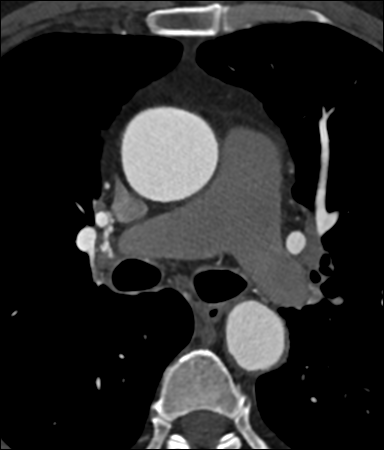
Axial CT angiography image of the chest.
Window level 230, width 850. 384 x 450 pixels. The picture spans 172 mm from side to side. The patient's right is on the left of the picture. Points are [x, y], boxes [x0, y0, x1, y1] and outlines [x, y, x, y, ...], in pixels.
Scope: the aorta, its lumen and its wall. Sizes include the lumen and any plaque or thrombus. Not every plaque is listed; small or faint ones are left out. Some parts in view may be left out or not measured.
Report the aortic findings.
Ascending aorta: [123, 108, 216, 200]
- finding: wider than usual
- size: 43 x 42 mm
- lumen: near 450 HU
Descending thoracic aorta: [227, 302, 284, 371]
- finding: no aneurysm, dissection or stenosis
- size: about 29 mm across
- lumen: near 400 HU